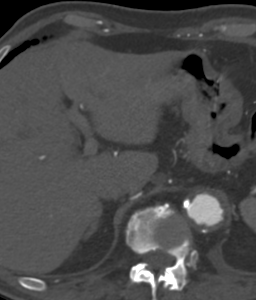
Transverse CT angiography image through the aorta.
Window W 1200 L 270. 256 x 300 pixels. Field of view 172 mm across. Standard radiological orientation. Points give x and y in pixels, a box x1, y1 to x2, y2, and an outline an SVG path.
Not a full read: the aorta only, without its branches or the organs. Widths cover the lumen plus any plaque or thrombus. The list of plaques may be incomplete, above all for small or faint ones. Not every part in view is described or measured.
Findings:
Aorta x1=183 y1=191 x2=225 y2=231: mildly dilated, measuring 29 by 26 mm. Lumen: outline M201 194H206L215 198L222 210L220 215L221 219L213 224L208 225L204 222L197 223L187 212L193 205L192 202L194 199Z, about 520 HU. Non-calcified wall material: outline M197 191H208L216 195L224 207L222 209L216 198L206 193L198 194L192 200L189 195Z, along the anterior wall; outline M184 208L188 216L197 224L204 223L209 226L218 221L221 222L212 230L206 226L203 231H201L193 227L187 221L183 213Z, on the posterior side. Wall calcification: (x=186, y=204), along the right anterior wall.
Conclusion:
Mild dilatation of the aorta. Calcified and non-calcified wall material.